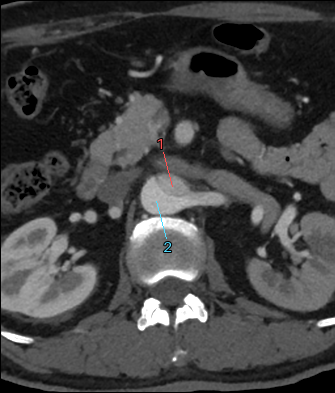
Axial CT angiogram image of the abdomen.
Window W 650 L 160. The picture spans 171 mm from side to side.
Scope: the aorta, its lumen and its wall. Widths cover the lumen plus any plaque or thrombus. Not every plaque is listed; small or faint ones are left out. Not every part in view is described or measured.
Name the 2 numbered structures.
1. True lumen of the abdominal aorta.
2. False lumen of the abdominal aorta.
Dissection of the abdominal aorta.